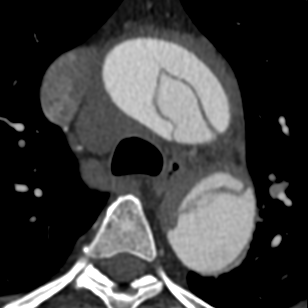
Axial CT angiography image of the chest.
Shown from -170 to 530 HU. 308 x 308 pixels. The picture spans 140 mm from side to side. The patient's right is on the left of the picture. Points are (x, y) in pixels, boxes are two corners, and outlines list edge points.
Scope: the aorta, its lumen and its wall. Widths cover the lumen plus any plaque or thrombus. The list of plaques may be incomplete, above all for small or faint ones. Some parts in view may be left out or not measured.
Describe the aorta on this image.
Ascending aorta outline (137, 37) (155, 37) (177, 43) (192, 52) (208, 67) (220, 83) (229, 104) (229, 123) (223, 132) (211, 141) (196, 144) (166, 139) (128, 116) (112, 101) (103, 82) (104, 58) (119, 43): dissection, short axis about 40 mm (oblique cut). True lumen: outline (162, 73) (170, 73) (192, 83) (198, 96) (202, 117) (209, 121) (208, 126) (216, 132) (211, 141) (196, 144) (177, 141) (177, 135) (166, 123) (152, 89) (153, 80), on the left posterior side, near 330 HU. False lumen: (130, 70), around most of the circumference, about 360 HU.
Descending aorta outline (214, 173) (229, 173) (251, 189) (254, 198) (254, 216) (251, 235) (238, 257) (221, 271) (204, 274) (189, 268) (177, 256) (168, 240) (168, 232) (177, 223) (178, 209) (191, 188): dissection, about 35 mm wide, cut at a slant. True lumen: (213, 183), on the anterior side, near 300 HU. False lumen: (213, 233), near 320 HU.
Stanford type A dissection, since it involves the ascending aorta.